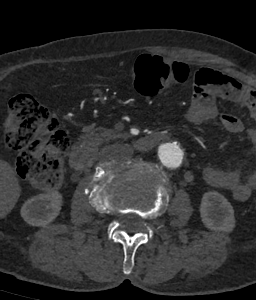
Transverse CT angiogram image through the abdomen.
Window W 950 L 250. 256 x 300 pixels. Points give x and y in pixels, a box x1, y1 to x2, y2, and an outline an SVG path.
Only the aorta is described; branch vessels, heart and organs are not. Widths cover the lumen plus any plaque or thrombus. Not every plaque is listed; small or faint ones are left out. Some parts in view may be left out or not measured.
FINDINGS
Abdominal aorta x1=157 y1=140 x2=185 y2=168: no aneurysm, dissection or stenosis. Lumen: outline M166 143L177 145L182 152L181 161L177 166L165 165L160 159L159 147Z, about 450 HU.
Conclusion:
No aneurysm, dissection or stenosis here.